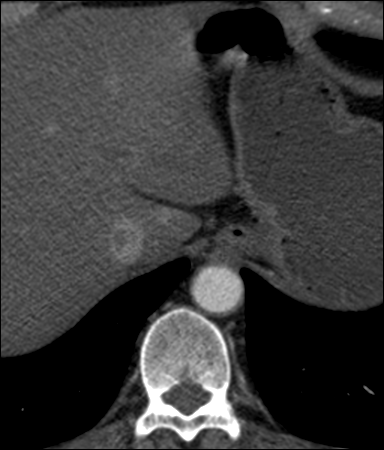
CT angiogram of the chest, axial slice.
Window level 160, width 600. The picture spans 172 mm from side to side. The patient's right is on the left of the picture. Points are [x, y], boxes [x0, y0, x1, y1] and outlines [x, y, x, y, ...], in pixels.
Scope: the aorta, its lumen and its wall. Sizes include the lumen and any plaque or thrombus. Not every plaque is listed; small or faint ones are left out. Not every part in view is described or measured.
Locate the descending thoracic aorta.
Outline [207, 267, 225, 267, 240, 280, 239, 299, 225, 311, 210, 311, 195, 299, 195, 281].
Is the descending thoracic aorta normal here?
Not aneurysmal, dissected or narrowed.
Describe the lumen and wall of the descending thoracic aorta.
Patent lumen: about 270 HU.
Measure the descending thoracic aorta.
Measuring 21 by 20 mm.